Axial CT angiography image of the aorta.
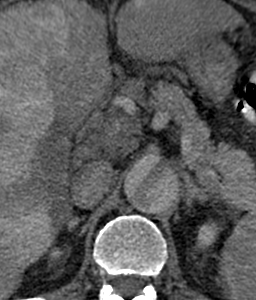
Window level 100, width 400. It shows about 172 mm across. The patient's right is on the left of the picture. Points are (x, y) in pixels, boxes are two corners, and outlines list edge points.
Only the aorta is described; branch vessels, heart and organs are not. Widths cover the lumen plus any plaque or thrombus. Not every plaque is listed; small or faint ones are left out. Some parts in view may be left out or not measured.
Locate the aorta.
(125, 153)-(177, 212).
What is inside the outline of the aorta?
True lumen: outline (149, 154) (157, 156) (159, 158) (158, 161) (154, 161) (150, 164) (151, 167) (148, 173) (144, 175) (138, 185) (134, 187) (135, 190) (129, 197) (125, 191) (125, 183) (128, 182) (126, 181) (127, 175) (141, 159), along the right anterior wall, about 110 HU. False lumen: outline (167, 172) (175, 175) (175, 199) (159, 212) (142, 211) (158, 198) (152, 192) (148, 197) (146, 194) (151, 191) (148, 189) (157, 189) (153, 184) (165, 179), on the left posterior side, near 120 HU.
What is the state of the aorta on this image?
Dissected and aneurysmal.
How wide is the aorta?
Diameter about 36 mm.